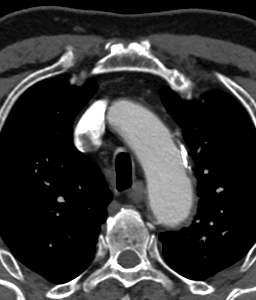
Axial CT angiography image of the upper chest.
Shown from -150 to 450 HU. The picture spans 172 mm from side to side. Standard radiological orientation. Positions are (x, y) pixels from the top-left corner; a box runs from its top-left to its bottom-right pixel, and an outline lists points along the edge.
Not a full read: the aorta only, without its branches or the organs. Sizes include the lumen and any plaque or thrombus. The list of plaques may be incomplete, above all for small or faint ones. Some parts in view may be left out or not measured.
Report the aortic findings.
Aortic arch outline (120, 101) (127, 101) (151, 113) (170, 135) (176, 135) (179, 138) (187, 151) (189, 168) (185, 172) (185, 175) (190, 184) (191, 202) (187, 214) (177, 223) (170, 224) (158, 220) (150, 205) (148, 181) (142, 163) (136, 151) (122, 134) (122, 130) (108, 119) (110, 108): single lumen, without aneurysm or stenosis, seen along its length, about 31 mm in width. Wall calcification: (184, 151).